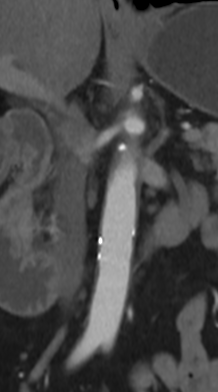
CT angiogram of the abdomen, coronal view.
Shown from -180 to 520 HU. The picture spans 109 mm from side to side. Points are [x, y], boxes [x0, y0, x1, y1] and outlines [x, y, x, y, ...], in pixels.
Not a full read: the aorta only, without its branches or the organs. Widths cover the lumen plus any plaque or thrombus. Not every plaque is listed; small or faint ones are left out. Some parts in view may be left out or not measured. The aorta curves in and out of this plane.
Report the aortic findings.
[{"segment": "abdominal aorta", "location": "outline [127, 117, 136, 117, 140, 125, 137, 133, 139, 147, 133, 153, 140, 188, 123, 307, 109, 346, 77, 348, 89, 326, 100, 277, 97, 242, 101, 215, 116, 150, 120, 140, 129, 136, 129, 132, 121, 128]", "finding": "no aneurysm, dissection or stenosis", "size": "up to about 18 mm wide on this picture", "patent lumen": "outline [128, 158, 135, 166, 133, 180, 135, 217, 134, 228, 131, 231, 131, 250, 123, 307, 109, 346, 99, 343, 96, 348, 80, 348, 89, 326, 89, 317, 100, 277, 102, 221, 109, 183, 121, 163], about 280 HU", "non-calcified wall material": "outline [129, 135, 139, 140, 137, 142, 139, 147, 133, 153, 135, 159, 128, 156, 122, 161, 109, 181, 109, 170, 113, 166, 117, 153, 128, 151, 128, 146, 123, 139]; [137, 184]", "wall calcification": "[99, 256]; [100, 240]; [122, 147]; [132, 232]"}]